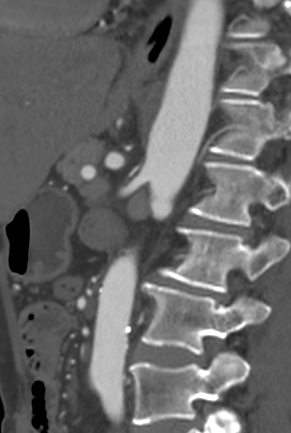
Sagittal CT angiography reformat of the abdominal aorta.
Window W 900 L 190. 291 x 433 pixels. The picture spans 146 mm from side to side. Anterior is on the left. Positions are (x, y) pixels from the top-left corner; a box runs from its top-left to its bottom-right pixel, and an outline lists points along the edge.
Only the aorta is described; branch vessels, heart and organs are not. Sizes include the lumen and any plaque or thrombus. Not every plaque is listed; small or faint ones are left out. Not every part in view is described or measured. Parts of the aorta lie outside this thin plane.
FINDINGS
Aorta from the descending thoracic part to the abdominal part outline (199, 0) (215, 0) (218, 11) (208, 109) (192, 160) (168, 201) (168, 211) (154, 211) (152, 182) (144, 163) (149, 157) (154, 127) (188, 33) (189, 18): no aneurysm, dissection or stenosis, greatest width here about 22 mm.
Abdominal aorta outline (122, 258) (132, 258) (133, 266) (133, 289) (127, 318) (130, 331) (125, 335) (125, 343) (129, 348) (126, 348) (123, 353) (119, 373) (126, 378) (121, 383) (121, 393) (100, 393) (92, 376) (101, 293) (97, 287) (102, 286) (111, 268): single lumen, without aneurysm or stenosis, greatest width here about 16 mm. Wall calcification: (128, 329).
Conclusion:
No aneurysm, dissection or stenosis here. Atherosclerosis, with calcified plaque.